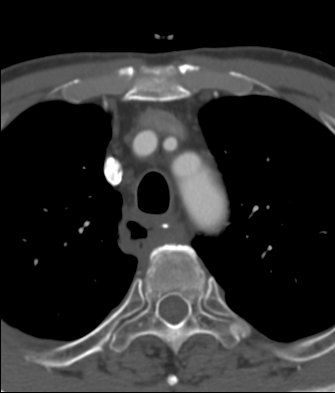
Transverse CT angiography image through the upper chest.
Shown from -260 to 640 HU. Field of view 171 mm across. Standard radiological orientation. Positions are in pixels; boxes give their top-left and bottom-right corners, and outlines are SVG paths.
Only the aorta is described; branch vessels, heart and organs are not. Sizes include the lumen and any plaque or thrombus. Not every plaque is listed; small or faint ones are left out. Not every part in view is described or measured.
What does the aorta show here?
Aortic arch outline M188 153H194L199 158L201 164L209 171V175L223 198V215L213 228L201 227L183 202L178 184V173L183 159Z: no aneurysm, dissection or stenosis, cut lengthwise, about 18 mm wide.